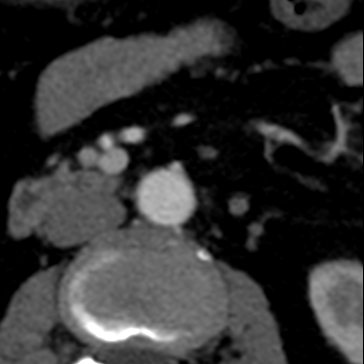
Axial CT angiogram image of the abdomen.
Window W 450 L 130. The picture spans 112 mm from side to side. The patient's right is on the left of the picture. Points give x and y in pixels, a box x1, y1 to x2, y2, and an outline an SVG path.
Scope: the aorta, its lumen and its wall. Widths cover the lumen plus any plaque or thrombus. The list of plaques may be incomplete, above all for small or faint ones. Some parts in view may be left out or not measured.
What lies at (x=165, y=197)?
Lumen of the abdominal aorta.
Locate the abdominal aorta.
x1=138 y1=169 x2=194 y2=224.
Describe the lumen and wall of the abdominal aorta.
Lumen: near 210 HU.
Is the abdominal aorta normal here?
Not aneurysmal, dissected or narrowed.
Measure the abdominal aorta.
About 18 mm across.